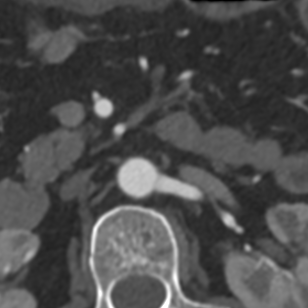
Axial CT angiogram image of the abdomen.
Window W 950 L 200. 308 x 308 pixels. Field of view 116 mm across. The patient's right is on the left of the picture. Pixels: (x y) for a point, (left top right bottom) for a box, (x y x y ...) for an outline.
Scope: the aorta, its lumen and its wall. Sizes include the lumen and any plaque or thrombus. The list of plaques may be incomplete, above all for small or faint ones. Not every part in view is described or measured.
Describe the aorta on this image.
Abdominal aorta: (118 158 163 196)
- finding: unremarkable
- size: measuring 17 by 14 mm
- lumen: near 440 HU